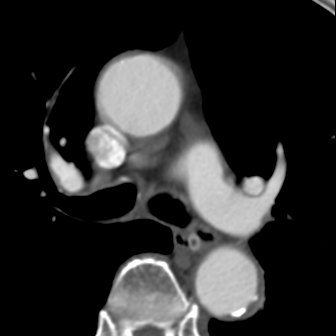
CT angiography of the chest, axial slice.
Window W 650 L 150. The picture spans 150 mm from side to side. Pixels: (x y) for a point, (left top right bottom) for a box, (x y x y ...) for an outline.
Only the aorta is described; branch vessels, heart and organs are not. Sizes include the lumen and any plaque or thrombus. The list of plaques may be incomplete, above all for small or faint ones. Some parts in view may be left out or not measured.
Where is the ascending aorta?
Outline (135 55 153 55 168 59 179 70 182 78 182 93 176 114 167 126 152 135 135 136 120 133 103 121 97 108 97 90 102 74 113 62).
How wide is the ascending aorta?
Diameter about 38 mm.
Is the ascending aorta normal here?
Borderline in width, below aneurysm size; no dissection or stenosis.
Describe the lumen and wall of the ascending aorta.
Patent lumen: near 320 HU.
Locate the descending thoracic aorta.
Outline (218 247 233 247 250 255 258 263 263 274 263 292 260 300 240 318 212 314 196 295 196 272 204 259).
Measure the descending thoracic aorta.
Diameter about 31 mm.
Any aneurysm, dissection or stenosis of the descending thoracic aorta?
Mildly dilated; no dissection or stenosis.
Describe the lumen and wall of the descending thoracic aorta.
Patent lumen: near 320 HU. Non-calcified wall material: outline (256 266 260 267 263 274 262 293 256 290), on the left side. Calcified plaque: (239 312), on the posterior side.